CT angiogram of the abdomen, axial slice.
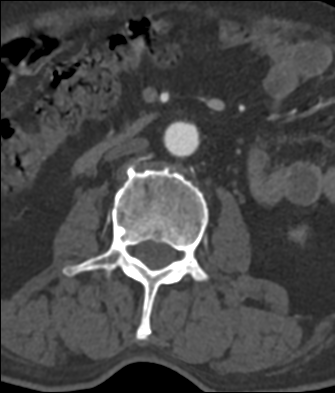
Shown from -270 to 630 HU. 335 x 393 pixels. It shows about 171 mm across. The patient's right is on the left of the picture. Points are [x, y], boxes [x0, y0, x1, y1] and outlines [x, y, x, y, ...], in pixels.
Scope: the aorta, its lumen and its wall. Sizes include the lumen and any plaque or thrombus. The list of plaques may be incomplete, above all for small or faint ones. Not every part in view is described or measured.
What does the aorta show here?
Abdominal aorta [165, 122, 197, 155]: not aneurysmal, dissected or narrowed, diameter about 17 mm.